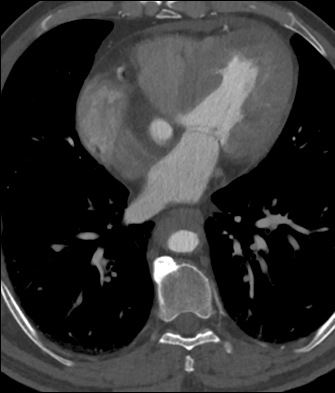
Axial CT angiogram image of the chest.
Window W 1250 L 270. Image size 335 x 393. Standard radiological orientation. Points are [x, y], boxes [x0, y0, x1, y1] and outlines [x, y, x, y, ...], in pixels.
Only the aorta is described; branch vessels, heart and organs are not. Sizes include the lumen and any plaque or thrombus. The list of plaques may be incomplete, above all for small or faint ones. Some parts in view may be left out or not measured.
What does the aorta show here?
[{"segment": "descending aorta", "location": "[159, 216, 198, 252]", "finding": "dissected, with a true and a false lumen", "true lumen": "outline [178, 231, 189, 231, 197, 235, 198, 243, 191, 251, 177, 252, 169, 248, 169, 237], along the left posterior wall, about 510 HU", "false lumen": "outline [172, 216, 180, 216, 185, 219, 190, 224, 190, 230, 181, 228, 172, 232, 168, 237, 166, 247, 159, 238, 159, 229, 161, 224], on the right anterior side, about 60 HU"}]